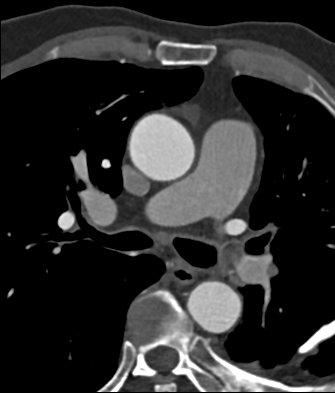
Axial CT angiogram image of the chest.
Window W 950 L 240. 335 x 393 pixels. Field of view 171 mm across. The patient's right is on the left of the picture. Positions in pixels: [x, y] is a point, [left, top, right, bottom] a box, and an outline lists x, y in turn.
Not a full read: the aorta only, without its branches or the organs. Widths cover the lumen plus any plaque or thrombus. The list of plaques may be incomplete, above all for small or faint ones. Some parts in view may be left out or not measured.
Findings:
Ascending aorta outline [150, 115, 164, 115, 171, 118, 186, 131, 192, 141, 192, 161, 180, 176, 168, 180, 153, 178, 142, 171, 132, 160, 130, 150, 132, 133, 135, 127]: single lumen, without aneurysm or stenosis, diameter about 33 mm.
Descending aorta outline [203, 283, 224, 284, 239, 299, 239, 312, 235, 320, 228, 328, 219, 332, 205, 328, 189, 310, 191, 294]: no aneurysm, dissection or stenosis, 27 x 24 mm.
IMPRESSION
No aneurysm, dissection or stenosis here.